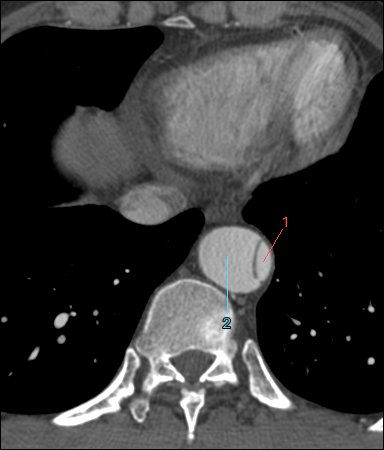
CT angiogram of the chest, axial slice.
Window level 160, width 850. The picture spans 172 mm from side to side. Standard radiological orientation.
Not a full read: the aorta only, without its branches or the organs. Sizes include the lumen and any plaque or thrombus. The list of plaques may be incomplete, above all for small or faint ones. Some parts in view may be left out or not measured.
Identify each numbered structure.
1. True lumen of the descending thoracic aorta.
2. False lumen of the descending thoracic aorta.
Dissection of the descending thoracic aorta.